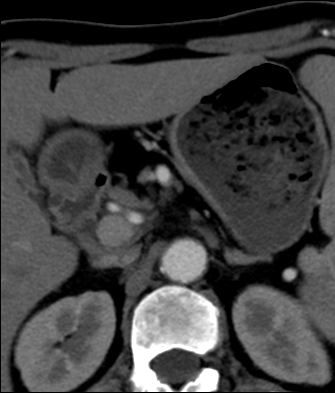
Transverse CT angiogram image through the aorta.
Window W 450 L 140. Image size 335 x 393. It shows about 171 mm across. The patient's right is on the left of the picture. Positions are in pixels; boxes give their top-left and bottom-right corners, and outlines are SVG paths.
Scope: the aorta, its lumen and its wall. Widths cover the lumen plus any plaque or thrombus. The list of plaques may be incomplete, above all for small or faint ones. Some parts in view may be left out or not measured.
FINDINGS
Aorta x1=159 y1=241 x2=207 y2=282: not aneurysmal, dissected or narrowed, measuring 25 by 21 mm. Contrast-filled lumen: near 220 HU. Non-calcified wall material: (x=161, y=266), on the right side.
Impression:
No aneurysm, dissection or stenosis here. Atherosclerosis, with non-calcified plaque or thrombus.